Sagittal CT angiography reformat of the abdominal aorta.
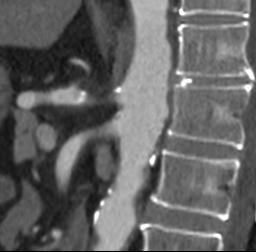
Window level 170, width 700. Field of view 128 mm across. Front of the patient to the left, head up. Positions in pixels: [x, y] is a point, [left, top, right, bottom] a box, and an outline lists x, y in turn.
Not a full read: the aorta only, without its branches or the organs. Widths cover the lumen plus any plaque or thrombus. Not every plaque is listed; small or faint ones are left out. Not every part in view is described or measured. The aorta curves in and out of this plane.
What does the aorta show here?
[{"segment": "aorta from the descending thoracic part to the abdominal part", "location": "outline [131, 0, 167, 0, 166, 116, 150, 152, 154, 163, 141, 169, 142, 188, 131, 200, 133, 226, 121, 248, 97, 250, 101, 238, 94, 231, 94, 215, 102, 199, 109, 198, 121, 170, 119, 117, 114, 115, 125, 105, 121, 102, 126, 96, 126, 77, 135, 56]", "finding": "not aneurysmal, dissected or narrowed", "size": "up to about 21 mm wide on this picture", "calcified plaque": "[96, 215]; [102, 203]; [152, 160]"}]